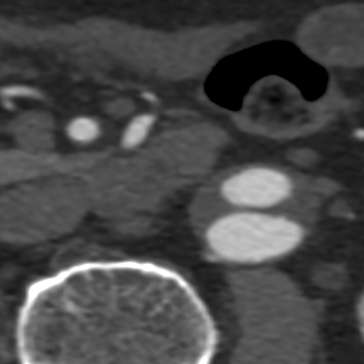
Axial CT angiography image of the abdomen.
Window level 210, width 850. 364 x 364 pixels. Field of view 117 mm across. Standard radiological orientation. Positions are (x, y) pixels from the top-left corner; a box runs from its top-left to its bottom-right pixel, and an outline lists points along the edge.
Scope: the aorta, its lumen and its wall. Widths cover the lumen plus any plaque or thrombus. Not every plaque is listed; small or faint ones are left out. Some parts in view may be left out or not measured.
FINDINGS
Abdominal aorta outline (258, 162) (285, 164) (306, 181) (313, 196) (311, 223) (291, 249) (264, 262) (216, 257) (197, 222) (199, 194) (218, 171) (233, 164): dissection, with two lumens, measuring 38 by 32 mm. True lumen: (242, 236), along the posterior wall, about 410 HU. False lumen: outline (247, 169) (271, 169) (285, 175) (290, 182) (290, 192) (283, 199) (262, 207) (237, 205) (225, 199) (224, 182), on the anterior side, near 420 HU. Non-calcified wall material: outline (233, 164) (246, 164) (247, 168) (225, 180) (221, 194) (224, 200) (238, 206) (238, 210) (218, 218) (202, 231) (197, 222) (199, 194) (218, 171), along the right wall; outline (258, 162) (285, 164) (306, 181) (313, 196) (313, 217) (306, 231) (293, 222) (290, 214) (259, 213) (260, 208) (283, 200) (291, 192) (291, 182) (277, 170) (257, 168), on the left side.
IMPRESSION
Dissection of the abdominal aorta.